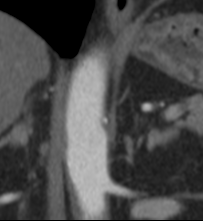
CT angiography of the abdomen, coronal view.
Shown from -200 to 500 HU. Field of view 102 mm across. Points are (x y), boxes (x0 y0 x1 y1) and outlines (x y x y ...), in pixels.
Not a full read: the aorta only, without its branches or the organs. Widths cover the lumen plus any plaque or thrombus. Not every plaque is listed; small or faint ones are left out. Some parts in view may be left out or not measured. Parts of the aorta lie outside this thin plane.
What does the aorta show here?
Aorta from the diaphragm to the abdominal part: outline (88 59 97 59 103 70 100 112 107 116 107 127 103 129 106 139 104 167 109 188 103 201 106 210 103 217 106 219 77 219 66 177 68 104 76 74)
- finding: no aneurysm, dissection or stenosis
- size: greatest width here about 20 mm
- non-calcified plaque or thrombus: outline (70 181 77 189 78 199 85 209 85 215 90 217 89 219 78 219 74 214 72 194 69 190)